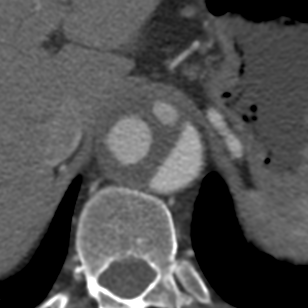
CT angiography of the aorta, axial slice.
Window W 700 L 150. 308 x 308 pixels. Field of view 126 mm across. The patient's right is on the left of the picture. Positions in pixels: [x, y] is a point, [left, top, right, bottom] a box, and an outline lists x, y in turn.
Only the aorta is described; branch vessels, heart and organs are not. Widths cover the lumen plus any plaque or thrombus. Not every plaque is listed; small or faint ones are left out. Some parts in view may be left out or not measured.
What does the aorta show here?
Aorta [95, 95, 196, 191]: dissection, measuring 43 by 38 mm. True lumen: [173, 173], on the left posterior side, near 250 HU. False lumen: [129, 147], on the right side; [159, 110], on the left anterior side. Non-calcified plaque or thrombus: [163, 136].